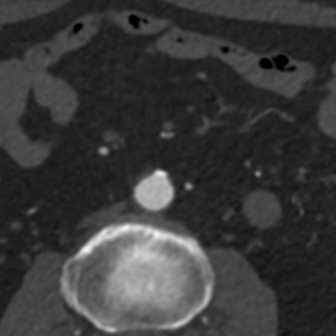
CT angiography of the abdomen, axial slice.
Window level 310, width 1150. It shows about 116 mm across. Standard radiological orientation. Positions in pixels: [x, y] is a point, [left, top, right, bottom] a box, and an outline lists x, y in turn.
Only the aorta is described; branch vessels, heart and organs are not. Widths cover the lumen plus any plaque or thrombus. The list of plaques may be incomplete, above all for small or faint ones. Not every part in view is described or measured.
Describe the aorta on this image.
Abdominal aorta outline [154, 172, 164, 172, 168, 176, 172, 196, 160, 208, 147, 208, 138, 201, 136, 188]: no aneurysm, dissection or stenosis, measuring 14 by 12 mm. Calcified plaque: [160, 173], along the left anterior wall.